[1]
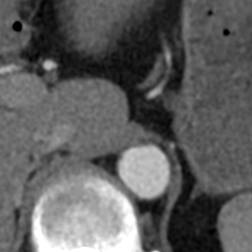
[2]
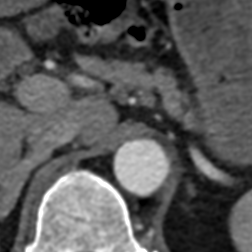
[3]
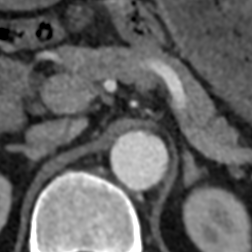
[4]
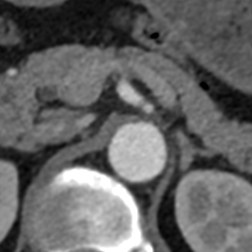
Consecutive axial CT angiography images running from head to feet.
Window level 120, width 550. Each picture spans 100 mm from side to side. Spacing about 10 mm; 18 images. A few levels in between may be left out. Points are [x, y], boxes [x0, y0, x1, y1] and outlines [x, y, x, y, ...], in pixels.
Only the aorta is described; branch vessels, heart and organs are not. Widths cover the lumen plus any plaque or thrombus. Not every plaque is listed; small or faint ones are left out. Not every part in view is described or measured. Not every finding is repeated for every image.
Image 3. Aorta [112, 133, 166, 189]: not aneurysmal, dissected or narrowed, about 22 mm across.
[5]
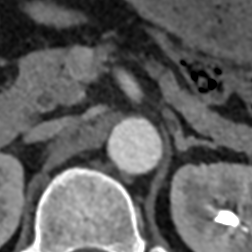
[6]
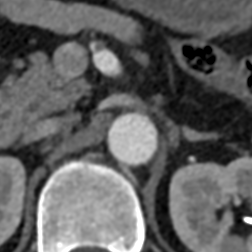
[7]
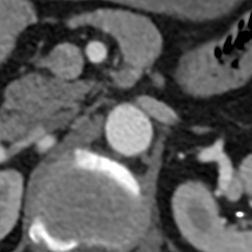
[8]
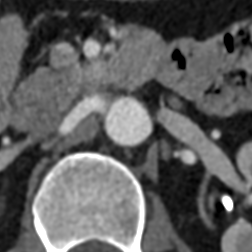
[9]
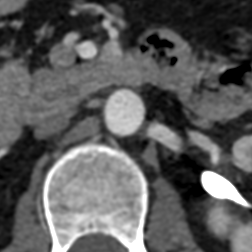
Image 5. Aorta [108, 119, 160, 172]: not aneurysmal, dissected or narrowed, measuring 22 by 20 mm.
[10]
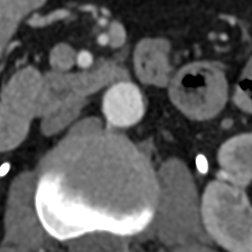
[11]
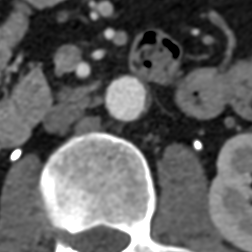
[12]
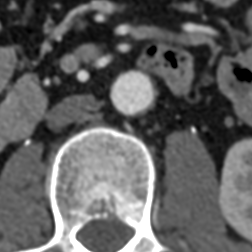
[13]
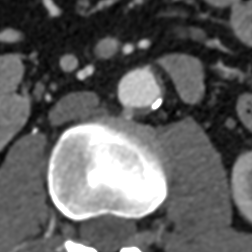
Image 12. Abdominal aorta [112, 72, 151, 113]: no aneurysm, dissection or stenosis, about 16 mm across.
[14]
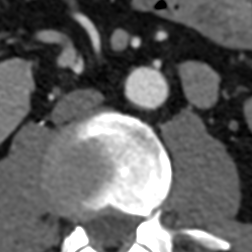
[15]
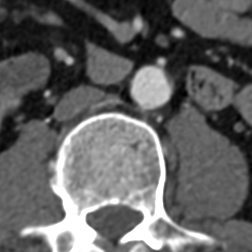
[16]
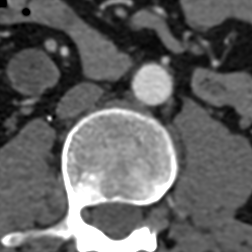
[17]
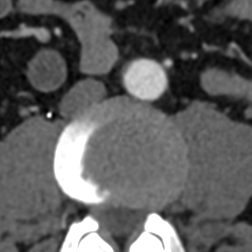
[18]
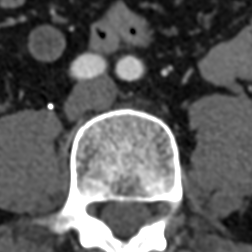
Image 18. Left iliac artery [133, 72]: no dissection or stenosis seen.
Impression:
No aneurysm, dissection or stenosis on these images. Atherosclerosis, with calcified plaque and non-calcified plaque or thrombus.